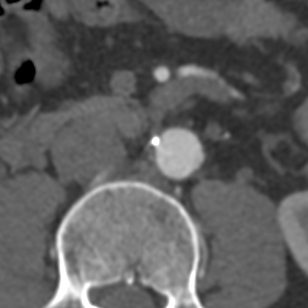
Axial CT angiography image of the abdomen.
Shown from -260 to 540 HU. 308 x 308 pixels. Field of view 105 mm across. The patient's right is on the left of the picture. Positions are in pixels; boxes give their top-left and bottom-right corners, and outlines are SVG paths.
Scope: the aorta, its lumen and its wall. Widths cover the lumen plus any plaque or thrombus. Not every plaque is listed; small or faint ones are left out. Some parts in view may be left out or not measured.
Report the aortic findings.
Abdominal aorta x1=153 y1=130 x2=201 y2=176: not aneurysmal, dissected or narrowed, diameter about 17 mm. Calcified plaque: (x=155, y=141), along the right anterior wall.